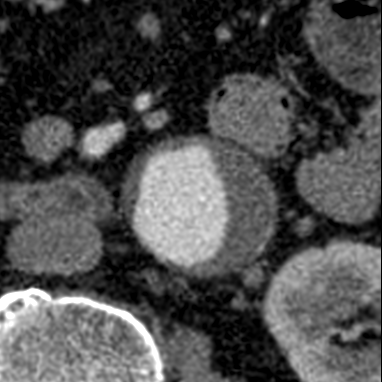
Axial CT angiography image of the abdomen.
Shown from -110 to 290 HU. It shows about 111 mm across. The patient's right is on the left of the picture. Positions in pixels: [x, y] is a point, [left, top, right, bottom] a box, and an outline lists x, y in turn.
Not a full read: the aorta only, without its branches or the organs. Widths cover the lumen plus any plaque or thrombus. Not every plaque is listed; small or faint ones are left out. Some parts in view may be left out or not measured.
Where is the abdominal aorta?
[129, 135, 275, 272].
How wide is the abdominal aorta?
Measuring 44 by 39 mm.
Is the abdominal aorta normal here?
Aneurysmal.
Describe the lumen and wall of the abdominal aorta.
Patent lumen: [177, 221], on the right side, near 190 HU. Non-calcified plaque or thrombus: [134, 191], on the right side; [176, 143], on the right anterior side; [251, 201], on the left side.